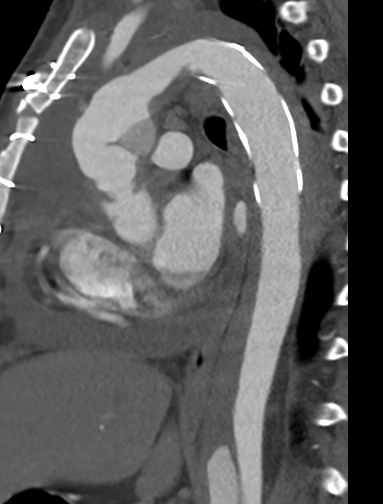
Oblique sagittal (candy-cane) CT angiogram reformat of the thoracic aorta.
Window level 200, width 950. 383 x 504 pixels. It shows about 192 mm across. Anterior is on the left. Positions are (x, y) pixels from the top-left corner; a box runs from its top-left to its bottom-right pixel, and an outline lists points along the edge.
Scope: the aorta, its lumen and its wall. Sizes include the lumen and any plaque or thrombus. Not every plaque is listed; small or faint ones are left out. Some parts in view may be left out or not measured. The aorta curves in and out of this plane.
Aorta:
Ascending aorta outline (106, 83) (168, 84) (149, 104) (154, 139) (146, 154) (138, 157) (133, 180) (142, 185) (140, 192) (156, 210) (152, 214) (107, 215) (102, 202) (113, 199) (97, 189) (75, 157) (72, 129) (93, 94): borderline in width, below aneurysm size; no dissection or stenosis, up to about 36 mm wide on this picture.
Aorta from the arch to the diaphragm (100, 8)-(329, 503): dissected, though this cut is not the best view of it, up to about 34 mm wide on this picture. True lumen: (254, 101). False lumen: outline (224, 445) (228, 448) (230, 460) (233, 463) (233, 472) (237, 477) (237, 503) (209, 503) (211, 495) (206, 470) (208, 461) (218, 447), about 300 HU. Non-calcified plaque or thrombus: (181, 78); (189, 24); (219, 425). A stent is in place; its struts show as bright spots around the lumen.
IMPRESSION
Borderline calibre of the ascending aorta. Dissection of the aortic arch and descending aorta is only partly shown here.